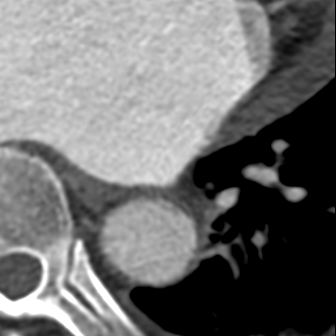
Transverse CT angiography image through the chest.
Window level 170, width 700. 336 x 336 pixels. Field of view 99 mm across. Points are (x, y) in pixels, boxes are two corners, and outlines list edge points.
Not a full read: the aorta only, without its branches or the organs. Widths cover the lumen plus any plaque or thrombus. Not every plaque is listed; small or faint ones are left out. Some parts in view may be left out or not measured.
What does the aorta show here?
Descending thoracic aorta: (103, 202)-(196, 283)
- finding: single lumen, without aneurysm or stenosis
- size: 28 x 24 mm
- lumen: about 280 HU